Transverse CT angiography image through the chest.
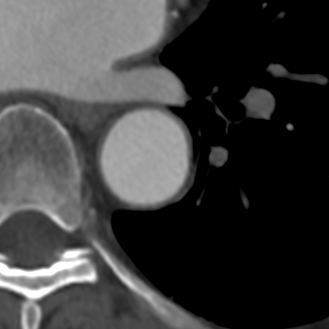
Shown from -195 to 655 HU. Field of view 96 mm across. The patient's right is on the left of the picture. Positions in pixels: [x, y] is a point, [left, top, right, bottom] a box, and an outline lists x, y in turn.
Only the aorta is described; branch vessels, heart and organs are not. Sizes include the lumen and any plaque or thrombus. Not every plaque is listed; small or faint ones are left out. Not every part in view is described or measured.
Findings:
Descending thoracic aorta outline [133, 111, 166, 113, 185, 134, 187, 174, 180, 188, 157, 204, 125, 202, 106, 183, 101, 171, 101, 148, 108, 132, 117, 120]: single lumen, without aneurysm or stenosis, 28 x 25 mm. Lumen: about 350 HU.
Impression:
No aneurysm, dissection or stenosis here.